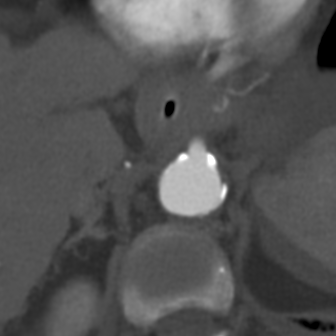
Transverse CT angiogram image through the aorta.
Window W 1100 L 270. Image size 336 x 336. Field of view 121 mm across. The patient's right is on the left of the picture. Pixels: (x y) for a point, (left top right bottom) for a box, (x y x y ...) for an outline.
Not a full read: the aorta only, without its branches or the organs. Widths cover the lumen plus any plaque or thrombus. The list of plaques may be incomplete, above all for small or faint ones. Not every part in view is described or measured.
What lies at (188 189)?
Contrast-filled lumen of the aorta.
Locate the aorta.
(160 151 226 215).
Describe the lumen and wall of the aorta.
Contrast-filled lumen: near 520 HU. Wall calcification: (183 157), along the right anterior wall; (211 159), on the left anterior side; (223 192), along the left wall.
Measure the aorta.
25 x 23 mm.
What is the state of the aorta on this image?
No aneurysm, dissection or stenosis.